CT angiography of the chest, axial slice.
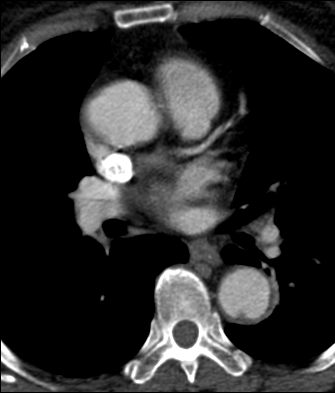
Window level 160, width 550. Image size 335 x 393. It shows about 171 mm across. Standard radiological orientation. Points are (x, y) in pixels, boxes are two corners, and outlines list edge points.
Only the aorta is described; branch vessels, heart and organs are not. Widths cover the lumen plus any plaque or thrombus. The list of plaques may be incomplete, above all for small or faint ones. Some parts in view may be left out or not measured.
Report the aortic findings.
Proximal ascending aorta outline (126, 81) (134, 81) (150, 95) (151, 100) (158, 107) (158, 123) (149, 138) (138, 140) (128, 146) (114, 147) (103, 139) (89, 121) (88, 106) (105, 88): no aneurysm, dissection or stenosis, about 34 mm across. Lumen: about 260 HU.
Descending aorta outline (237, 267) (248, 267) (259, 272) (273, 286) (273, 304) (262, 316) (251, 321) (234, 319) (224, 309) (219, 299) (221, 279): not aneurysmal, dissected or narrowed, measuring 29 by 27 mm. Non-calcified plaque or thrombus: (241, 317), on the posterior side; (271, 297), on the left side.